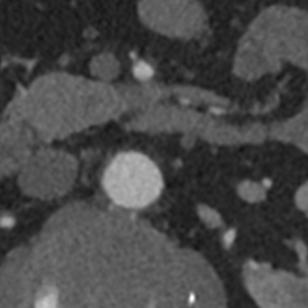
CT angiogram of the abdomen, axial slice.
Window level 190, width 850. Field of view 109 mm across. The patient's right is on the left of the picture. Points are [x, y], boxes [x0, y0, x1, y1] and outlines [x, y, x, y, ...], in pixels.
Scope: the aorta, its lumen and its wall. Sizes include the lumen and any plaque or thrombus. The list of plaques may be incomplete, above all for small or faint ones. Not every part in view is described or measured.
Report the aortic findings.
Abdominal aorta outline [113, 154, 144, 156, 159, 173, 159, 193, 142, 206, 118, 204, 99, 183, 99, 168]: not aneurysmal, dissected or narrowed, measuring 22 by 18 mm. Patent lumen: about 320 HU. Non-calcified plaque or thrombus: [104, 166], on the right anterior side.